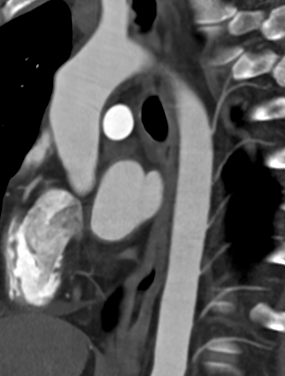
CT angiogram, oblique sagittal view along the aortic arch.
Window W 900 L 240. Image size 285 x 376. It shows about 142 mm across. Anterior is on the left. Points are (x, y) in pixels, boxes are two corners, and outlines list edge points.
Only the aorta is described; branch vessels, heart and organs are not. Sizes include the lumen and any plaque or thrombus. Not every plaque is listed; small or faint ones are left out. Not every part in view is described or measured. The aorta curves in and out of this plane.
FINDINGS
Aorta from the ascending part to the arch outline (100, 26) (125, 28) (126, 37) (146, 53) (147, 63) (122, 80) (107, 95) (99, 112) (97, 160) (93, 184) (74, 186) (63, 166) (56, 142) (53, 137) (50, 137) (54, 135) (50, 123) (50, 107) (57, 72) (88, 43): normal, greatest width here about 27 mm.
Aorta from the descending thoracic part to the diaphragm outline (177, 82) (179, 89) (181, 83) (201, 103) (208, 128) (211, 131) (210, 188) (208, 189) (205, 219) (207, 226) (202, 237) (185, 370) (182, 375) (151, 375) (161, 303) (169, 269) (180, 173) (181, 122) (180, 111) (177, 107): unremarkable, up to about 16 mm wide on this picture.
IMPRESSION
Normal aorta here.